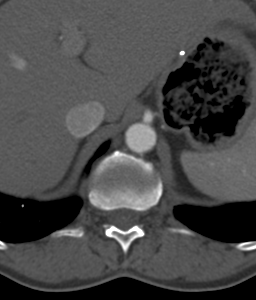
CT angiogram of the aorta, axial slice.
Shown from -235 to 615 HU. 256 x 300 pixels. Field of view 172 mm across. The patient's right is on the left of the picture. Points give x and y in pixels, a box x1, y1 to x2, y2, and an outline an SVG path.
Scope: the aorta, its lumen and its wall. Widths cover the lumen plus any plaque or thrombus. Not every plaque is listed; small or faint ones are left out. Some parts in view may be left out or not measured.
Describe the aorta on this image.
Aorta x1=126 y1=122 x2=155 y2=152: not aneurysmal, dissected or narrowed, measuring 21 by 20 mm. Patent lumen: about 320 HU.